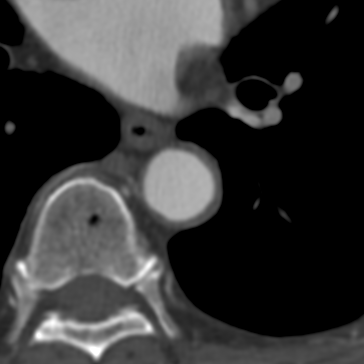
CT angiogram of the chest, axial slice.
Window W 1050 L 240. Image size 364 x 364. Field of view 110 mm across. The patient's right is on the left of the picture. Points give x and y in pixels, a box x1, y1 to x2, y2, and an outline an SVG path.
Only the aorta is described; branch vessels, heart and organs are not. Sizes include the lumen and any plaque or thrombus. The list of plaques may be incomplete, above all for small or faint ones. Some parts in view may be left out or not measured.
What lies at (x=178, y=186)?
Patent lumen of the descending thoracic aorta.
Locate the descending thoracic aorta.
x1=146 y1=153 x2=212 y2=219.
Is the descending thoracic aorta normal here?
Single lumen, without aneurysm or stenosis.
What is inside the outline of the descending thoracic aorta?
Patent lumen: about 420 HU.
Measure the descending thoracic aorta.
Diameter about 20 mm.